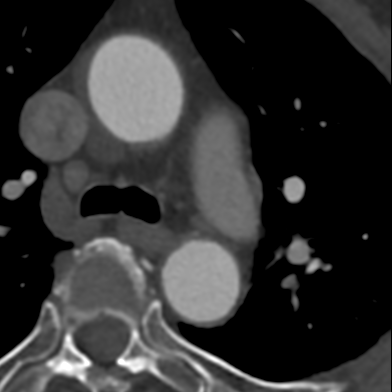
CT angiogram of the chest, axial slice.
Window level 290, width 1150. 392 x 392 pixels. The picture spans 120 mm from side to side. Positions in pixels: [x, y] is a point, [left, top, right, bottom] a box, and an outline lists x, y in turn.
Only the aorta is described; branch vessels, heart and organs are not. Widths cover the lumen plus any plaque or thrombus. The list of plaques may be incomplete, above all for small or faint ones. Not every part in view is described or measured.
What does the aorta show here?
Ascending aorta: outline [117, 35, 140, 35, 152, 40, 176, 64, 183, 84, 183, 104, 176, 124, 160, 140, 121, 140, 100, 121, 92, 107, 87, 89, 89, 65, 96, 51]
- finding: single lumen, without aneurysm or stenosis
- size: short axis about 29 mm (oblique cut)
Descending thoracic aorta: outline [191, 239, 220, 244, 233, 257, 240, 277, 240, 290, 233, 306, 210, 322, 193, 322, 180, 315, 164, 293, 162, 268, 168, 256]
- finding: not aneurysmal, dissected or narrowed
- size: diameter about 25 mm
- patent lumen: near 430 HU